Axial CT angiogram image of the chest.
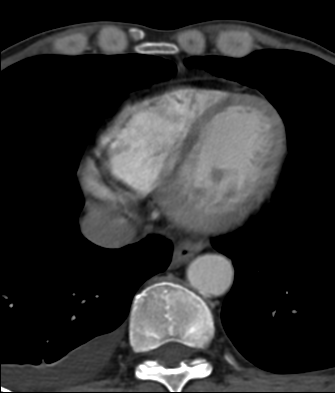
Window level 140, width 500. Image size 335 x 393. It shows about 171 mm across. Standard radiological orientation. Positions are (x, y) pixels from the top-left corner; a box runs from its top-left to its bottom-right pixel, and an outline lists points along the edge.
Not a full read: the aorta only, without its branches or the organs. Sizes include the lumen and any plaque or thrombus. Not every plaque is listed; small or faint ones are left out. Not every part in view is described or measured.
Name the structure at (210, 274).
Patent lumen of the descending thoracic aorta.
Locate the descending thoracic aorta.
(189, 254)-(231, 294).
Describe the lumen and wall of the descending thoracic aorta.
Patent lumen: near 200 HU.
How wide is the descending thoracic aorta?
About 22 mm across.
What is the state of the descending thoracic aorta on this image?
Not aneurysmal, dissected or narrowed.